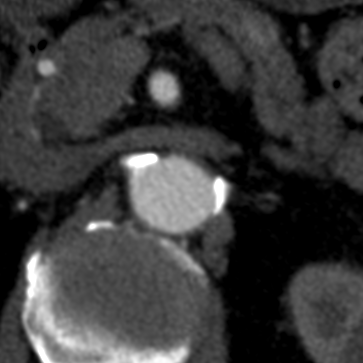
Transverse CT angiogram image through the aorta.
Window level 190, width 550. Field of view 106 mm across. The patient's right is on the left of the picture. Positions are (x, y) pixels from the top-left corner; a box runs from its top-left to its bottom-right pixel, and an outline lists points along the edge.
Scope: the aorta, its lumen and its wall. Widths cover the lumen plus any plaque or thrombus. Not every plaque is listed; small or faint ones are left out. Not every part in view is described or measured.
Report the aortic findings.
Aorta (131, 152)-(226, 230): not aneurysmal, dissected or narrowed, short axis about 22 mm (oblique cut). Wall calcification: (150, 158), on the right anterior side; (218, 184), on the left side.